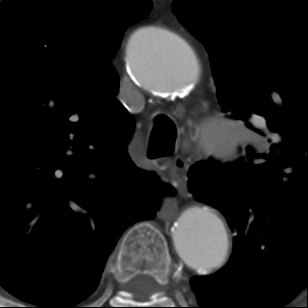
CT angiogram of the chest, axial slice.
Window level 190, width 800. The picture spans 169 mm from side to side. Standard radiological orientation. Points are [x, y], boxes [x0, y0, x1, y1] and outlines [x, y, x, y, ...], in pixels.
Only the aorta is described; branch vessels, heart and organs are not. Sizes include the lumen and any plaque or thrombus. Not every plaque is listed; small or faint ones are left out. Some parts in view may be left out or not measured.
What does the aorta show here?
Ascending aorta: [124, 27, 199, 99]
- finding: slightly wide (borderline), with no dissection or stenosis
- size: about 36 mm wide, cut at a slant
- calcified plaque: [164, 95], on the posterior side
Descending aorta: [170, 206, 227, 275]
- finding: no dissection or stenosis seen; the true width is hard to judge on this cut
- size: about 30 mm wide, cut at a slant
- contrast-filled lumen: near 300 HU
- calcified plaque: [176, 224], along the right anterior wall; [203, 272], along the posterior wall